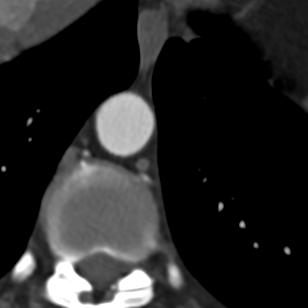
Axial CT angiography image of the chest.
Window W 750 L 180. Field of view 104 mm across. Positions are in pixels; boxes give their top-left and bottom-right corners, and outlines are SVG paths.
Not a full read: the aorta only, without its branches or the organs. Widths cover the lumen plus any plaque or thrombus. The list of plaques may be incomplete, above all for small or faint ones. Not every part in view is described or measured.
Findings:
Descending thoracic aorta x1=96 y1=94 x2=153 y2=155: no aneurysm, dissection or stenosis, diameter about 20 mm. Lumen: near 350 HU.
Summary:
No aneurysm, dissection or stenosis here.